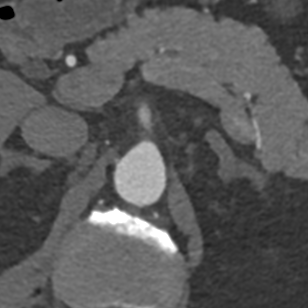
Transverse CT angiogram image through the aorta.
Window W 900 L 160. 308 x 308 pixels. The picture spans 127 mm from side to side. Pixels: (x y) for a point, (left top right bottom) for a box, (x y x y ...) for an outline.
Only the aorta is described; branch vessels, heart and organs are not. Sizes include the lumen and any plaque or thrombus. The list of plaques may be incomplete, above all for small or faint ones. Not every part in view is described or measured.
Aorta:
Aorta outline (134 148 155 151 164 167 162 191 150 202 128 201 117 190 117 165): no aneurysm, dissection or stenosis, about 22 mm across.
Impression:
No aneurysm, dissection or stenosis here.